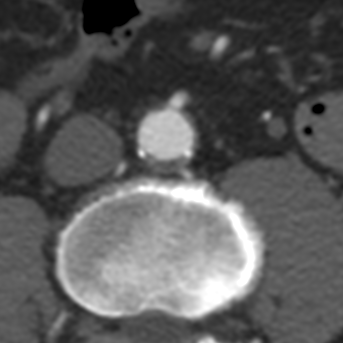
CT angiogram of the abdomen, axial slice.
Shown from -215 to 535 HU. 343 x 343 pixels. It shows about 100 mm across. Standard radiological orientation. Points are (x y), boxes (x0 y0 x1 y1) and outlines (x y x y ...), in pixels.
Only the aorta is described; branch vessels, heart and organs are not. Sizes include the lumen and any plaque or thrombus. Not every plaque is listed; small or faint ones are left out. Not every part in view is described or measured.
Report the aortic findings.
Abdominal aorta: (141 112 195 171)
- finding: single lumen, without aneurysm or stenosis
- size: measuring 18 by 16 mm
- contrast-filled lumen: outline (160 112 176 112 188 124 192 133 188 150 174 157 159 157 141 143 141 126)
- non-calcified wall material: outline (147 152 159 158 181 155 184 160 173 169 162 169 144 160), on the posterior side